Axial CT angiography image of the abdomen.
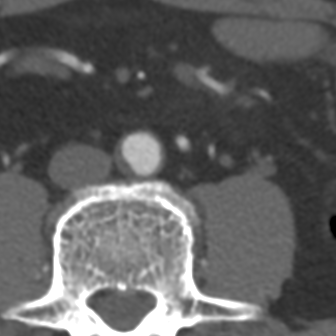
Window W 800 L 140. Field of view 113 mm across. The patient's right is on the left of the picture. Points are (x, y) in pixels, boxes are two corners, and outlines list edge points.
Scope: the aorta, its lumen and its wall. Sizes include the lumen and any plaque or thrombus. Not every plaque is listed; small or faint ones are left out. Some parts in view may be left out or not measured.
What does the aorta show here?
Abdominal aorta outline (136, 131) (150, 133) (162, 149) (160, 163) (146, 175) (130, 173) (118, 157) (120, 143): not aneurysmal, dissected or narrowed, 15 x 15 mm. Lumen: outline (138, 133) (146, 133) (158, 143) (158, 165) (146, 175) (136, 173) (122, 153) (124, 141), about 320 HU.